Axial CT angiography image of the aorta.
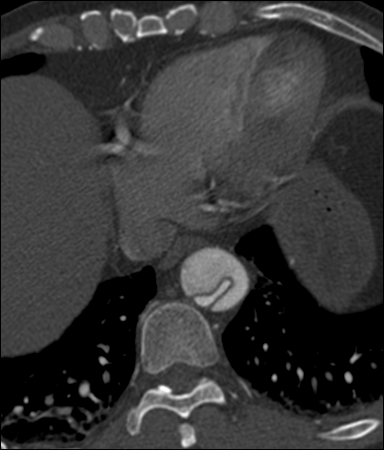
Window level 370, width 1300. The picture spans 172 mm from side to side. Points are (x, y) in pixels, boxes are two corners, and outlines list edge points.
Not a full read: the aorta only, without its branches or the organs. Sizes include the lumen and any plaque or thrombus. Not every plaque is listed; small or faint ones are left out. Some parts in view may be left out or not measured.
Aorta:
Aorta (180, 248)-(248, 311): dissection, with two lumens, measuring 31 by 27 mm. True lumen: outline (225, 276) (230, 276) (233, 282) (214, 303) (205, 307) (194, 301) (196, 296) (210, 294), on the posterior side, about 530 HU. False lumen: (204, 270), nearly circumferential, near 430 HU.
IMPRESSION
Dissection of the aorta.